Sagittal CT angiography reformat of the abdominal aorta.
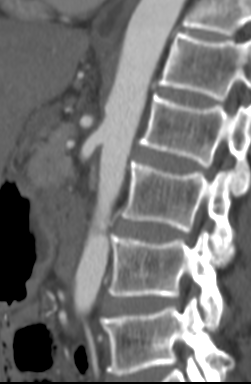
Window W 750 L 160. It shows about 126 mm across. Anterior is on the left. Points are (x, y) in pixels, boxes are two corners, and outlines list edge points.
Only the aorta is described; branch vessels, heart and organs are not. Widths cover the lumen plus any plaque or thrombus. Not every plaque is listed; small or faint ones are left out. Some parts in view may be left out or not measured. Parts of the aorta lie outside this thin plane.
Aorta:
Aorta from the descending thoracic part to the abdominal part outline (143, 0) (183, 0) (146, 84) (123, 177) (110, 203) (104, 229) (108, 244) (106, 264) (95, 298) (86, 310) (79, 310) (76, 276) (99, 205) (104, 144) (99, 143) (97, 137) (107, 117) (105, 107) (119, 72) (128, 27): no aneurysm, dissection or stenosis, greatest width here about 19 mm.
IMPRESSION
No aneurysm, dissection or stenosis here.